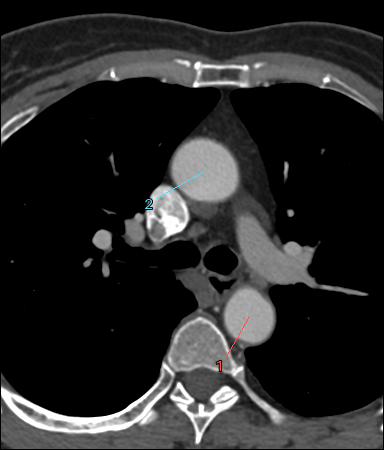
CT angiogram of the chest, axial slice.
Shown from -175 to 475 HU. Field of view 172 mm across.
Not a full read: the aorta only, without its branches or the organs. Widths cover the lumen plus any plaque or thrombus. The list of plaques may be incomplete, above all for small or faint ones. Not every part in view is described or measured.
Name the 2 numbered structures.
1. Contrast-filled lumen of the descending aorta.
2. Contrast-filled lumen of the ascending aorta.
No aneurysm, dissection or stenosis here.